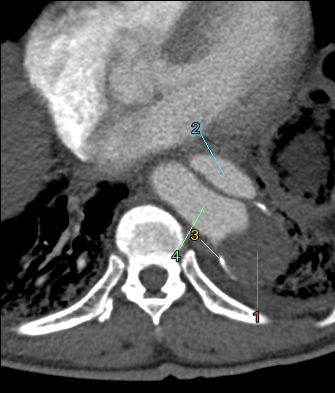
Axial CT angiography image of the chest.
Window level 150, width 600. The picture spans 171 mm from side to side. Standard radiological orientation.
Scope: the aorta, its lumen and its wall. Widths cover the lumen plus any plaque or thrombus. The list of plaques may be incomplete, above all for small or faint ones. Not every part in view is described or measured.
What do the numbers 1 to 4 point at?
1. Non-calcified wall material in the descending aorta.
2. True lumen of the descending aorta.
3. Wall calcification in the descending aorta.
4. False lumen of the descending aorta.
Dissection of the descending aorta. Calcified plaque.